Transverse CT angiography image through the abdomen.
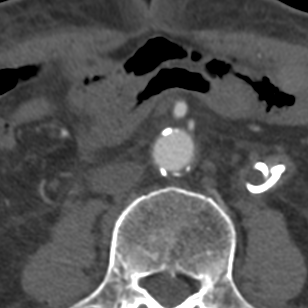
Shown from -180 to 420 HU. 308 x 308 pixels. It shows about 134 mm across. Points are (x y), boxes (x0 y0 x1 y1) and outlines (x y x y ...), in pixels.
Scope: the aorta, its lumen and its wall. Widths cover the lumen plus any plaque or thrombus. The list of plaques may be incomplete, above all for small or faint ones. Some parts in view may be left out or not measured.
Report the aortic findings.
Abdominal aorta outline (169 127 181 127 190 132 200 148 197 165 190 173 181 177 164 177 150 159 153 140 162 129): no aneurysm, dissection or stenosis, about 22 mm across. Lumen: outline (172 130 184 130 192 138 194 145 191 160 178 173 159 167 153 157 153 146 158 138 160 136 169 140 173 136 170 132). Non-calcified wall material: outline (195 138 200 148 200 157 194 169 185 175 180 170 194 156), along the left wall, about 50 HU. Calcified plaque: (163 172), along the right posterior wall; (166 132), along the right anterior wall.